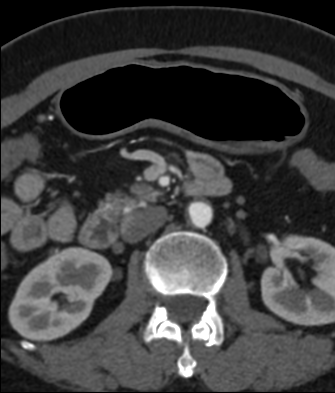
CT angiography of the abdomen, axial slice.
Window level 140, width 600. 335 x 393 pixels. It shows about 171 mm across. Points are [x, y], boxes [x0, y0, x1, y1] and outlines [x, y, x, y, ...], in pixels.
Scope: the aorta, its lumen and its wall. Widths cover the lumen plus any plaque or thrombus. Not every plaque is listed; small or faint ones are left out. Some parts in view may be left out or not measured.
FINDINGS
Abdominal aorta [189, 202, 211, 226]: normal, about 12 mm across.
Conclusion:
Normal aorta here.